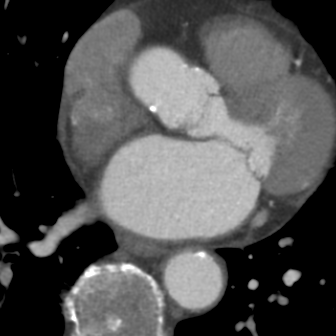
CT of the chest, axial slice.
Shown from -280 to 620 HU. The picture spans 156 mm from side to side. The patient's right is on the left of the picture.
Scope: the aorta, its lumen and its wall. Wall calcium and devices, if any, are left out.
The image passes through the proximal ascending aorta and descending thoracic aorta.
This is an arterial-phase CT angiogram. Attenuation in the aorta is near 370 HU.